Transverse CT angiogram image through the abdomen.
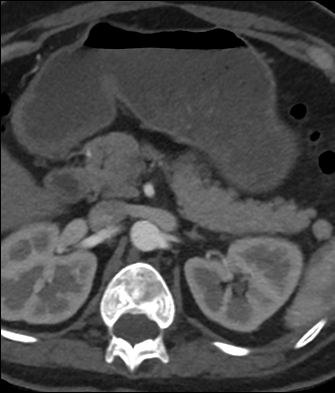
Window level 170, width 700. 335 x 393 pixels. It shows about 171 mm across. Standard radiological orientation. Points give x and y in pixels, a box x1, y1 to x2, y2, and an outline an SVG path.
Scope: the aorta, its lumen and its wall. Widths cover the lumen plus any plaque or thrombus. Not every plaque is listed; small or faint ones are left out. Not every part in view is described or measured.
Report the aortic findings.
Abdominal aorta x1=131 y1=221 x2=164 y2=251: single lumen, without aneurysm or stenosis, 18 x 15 mm. Contrast-filled lumen: about 310 HU.